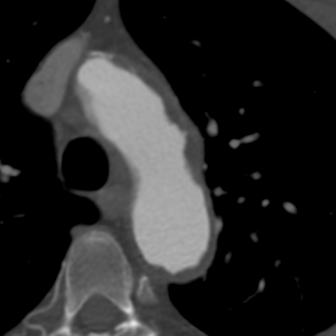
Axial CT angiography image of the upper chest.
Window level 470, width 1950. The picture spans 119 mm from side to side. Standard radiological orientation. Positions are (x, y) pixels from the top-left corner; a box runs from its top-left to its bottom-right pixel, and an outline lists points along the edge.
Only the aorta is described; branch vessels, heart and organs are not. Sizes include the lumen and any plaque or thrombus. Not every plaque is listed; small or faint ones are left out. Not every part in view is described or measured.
Findings:
Aortic arch outline (90, 53) (132, 60) (147, 77) (173, 93) (180, 114) (196, 133) (197, 165) (211, 209) (211, 256) (193, 278) (149, 279) (130, 247) (126, 180) (113, 160) (109, 142) (86, 129) (71, 108) (73, 80): single lumen, without aneurysm or stenosis, cut lengthwise, about 30 mm wide. Contrast-filled lumen: outline (90, 53) (106, 53) (117, 66) (133, 70) (161, 98) (167, 118) (186, 133) (182, 152) (196, 183) (203, 189) (209, 216) (207, 249) (192, 268) (171, 274) (143, 258) (132, 232) (132, 173) (119, 150) (98, 133) (86, 117) (77, 93) (75, 76). Non-calcified wall material: outline (206, 251) (210, 251) (211, 256) (205, 268) (186, 281) (162, 281) (143, 267) (147, 263) (174, 275) (195, 267); outline (148, 79) (165, 85) (173, 93) (178, 104) (177, 123) (168, 118) (162, 98) (147, 83); outline (191, 129) (197, 136) (196, 162) (201, 170) (202, 184) (197, 183) (185, 157) (187, 131).
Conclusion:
No aneurysm, dissection or stenosis here. Non-calcified plaque or thrombus.